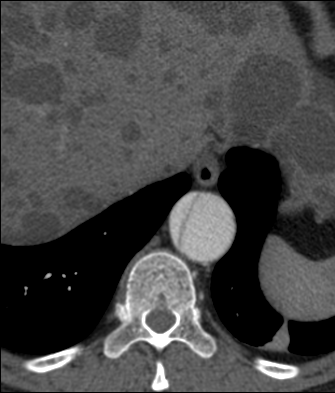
Axial CT angiography image of the chest.
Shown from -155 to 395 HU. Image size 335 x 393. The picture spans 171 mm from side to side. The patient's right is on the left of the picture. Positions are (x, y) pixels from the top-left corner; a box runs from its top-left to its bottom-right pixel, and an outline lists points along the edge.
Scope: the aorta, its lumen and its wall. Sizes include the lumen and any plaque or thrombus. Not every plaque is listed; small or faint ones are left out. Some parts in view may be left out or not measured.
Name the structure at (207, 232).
False lumen of the descending aorta.
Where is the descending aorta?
(170, 194)-(232, 260).
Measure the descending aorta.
About 34 mm across.
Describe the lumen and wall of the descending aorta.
True lumen: (180, 212), along the right anterior wall, near 220 HU. False lumen: outline (201, 194) (216, 197) (231, 212) (230, 241) (211, 260) (209, 258) (197, 260) (180, 248) (182, 232) (186, 228), about 220 HU.
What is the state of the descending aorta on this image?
Dissection, with two lumens.